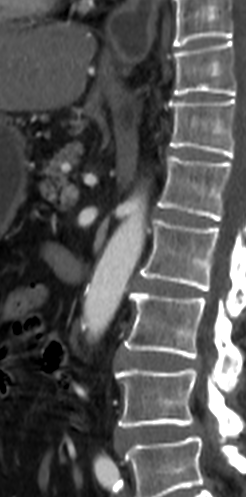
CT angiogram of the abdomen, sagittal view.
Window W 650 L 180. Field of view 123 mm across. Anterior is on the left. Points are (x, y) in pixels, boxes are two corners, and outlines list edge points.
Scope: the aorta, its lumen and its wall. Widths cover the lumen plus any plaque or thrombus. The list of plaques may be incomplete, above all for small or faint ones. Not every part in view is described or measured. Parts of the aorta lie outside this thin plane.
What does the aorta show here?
Abdominal aorta outline (133, 194) (144, 194) (146, 199) (142, 249) (127, 285) (124, 287) (126, 291) (111, 320) (97, 338) (88, 338) (88, 332) (82, 322) (86, 284) (90, 283) (94, 269) (109, 239) (124, 220) (120, 215) (120, 204) (127, 201): no aneurysm, dissection or stenosis, cut off-center by this plane. Calcified plaque: (87, 289).